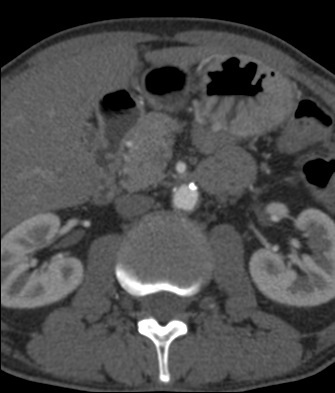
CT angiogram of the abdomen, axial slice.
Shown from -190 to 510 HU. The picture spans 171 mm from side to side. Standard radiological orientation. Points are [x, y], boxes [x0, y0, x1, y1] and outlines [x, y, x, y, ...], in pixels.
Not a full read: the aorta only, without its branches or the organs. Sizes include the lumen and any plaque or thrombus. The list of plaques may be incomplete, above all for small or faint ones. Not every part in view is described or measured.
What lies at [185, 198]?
Lumen of the abdominal aorta.
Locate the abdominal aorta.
Outline [188, 183, 192, 183, 199, 190, 201, 203, 194, 210, 177, 213, 174, 210, 173, 190].
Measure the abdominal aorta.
Measuring 16 by 15 mm.
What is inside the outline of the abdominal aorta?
Lumen: outline [183, 185, 197, 193, 197, 198, 190, 209, 178, 207, 174, 203, 174, 195], near 280 HU. Non-calcified plaque or thrombus: [180, 210], along the right posterior wall; [198, 202], on the left posterior side. Calcified plaque: [192, 186], on the left anterior side.
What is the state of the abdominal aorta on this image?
No aneurysm, dissection or stenosis.